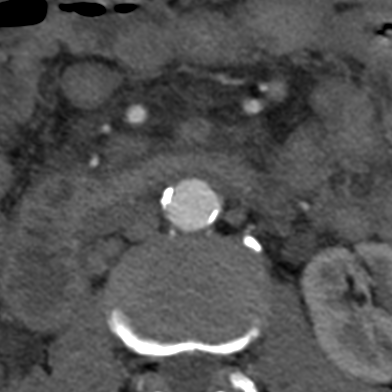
CT angiography of the abdomen, axial slice.
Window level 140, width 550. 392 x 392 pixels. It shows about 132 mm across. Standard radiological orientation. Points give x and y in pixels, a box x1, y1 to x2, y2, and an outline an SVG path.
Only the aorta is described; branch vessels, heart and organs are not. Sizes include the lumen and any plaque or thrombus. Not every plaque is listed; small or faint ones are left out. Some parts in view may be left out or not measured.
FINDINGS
Abdominal aorta x1=162 y1=180 x2=218 y2=229: single lumen, without aneurysm or stenosis, measuring 20 by 16 mm. Calcified plaque: (x=168, y=193), along the right wall; (x=212, y=217), on the left posterior side.
Summary:
No aneurysm, dissection or stenosis here. Atherosclerosis, with calcified plaque.